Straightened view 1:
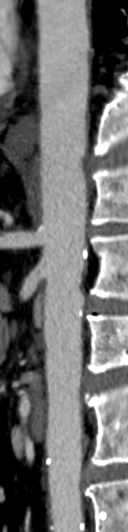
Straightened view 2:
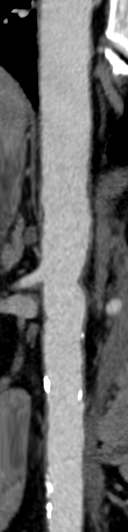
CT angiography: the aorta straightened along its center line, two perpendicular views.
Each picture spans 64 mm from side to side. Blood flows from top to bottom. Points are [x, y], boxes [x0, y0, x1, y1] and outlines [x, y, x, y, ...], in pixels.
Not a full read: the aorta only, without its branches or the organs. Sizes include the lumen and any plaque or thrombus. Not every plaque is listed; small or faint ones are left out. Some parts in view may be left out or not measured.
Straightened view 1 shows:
Aorta from the descending thoracic part to the abdominal part [35, 0, 93, 531]: no aneurysm, dissection or stenosis, greatest width here about 26 mm. Non-calcified wall material: outline [48, 492, 52, 498, 52, 525, 49, 524, 50, 520, 47, 518, 45, 507]; outline [84, 151, 88, 154, 89, 166, 85, 176, 89, 178, 91, 187, 89, 192, 91, 195, 88, 198, 85, 196, 85, 177, 79, 166, 80, 157]; [87, 6]. Calcified plaque: [48, 461]; [80, 313]; [82, 526]; [85, 254].
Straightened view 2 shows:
Aorta from the descending thoracic part to the abdominal part [33, 0, 97, 531]: single lumen, without aneurysm or stenosis, greatest width here about 27 mm. Non-calcified wall material: [38, 11]; [39, 66]. Calcified plaque: [46, 384]; [49, 507]; [50, 489].
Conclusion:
No aneurysm, dissection or stenosis here. Atherosclerosis, with calcified and non-calcified wall material.